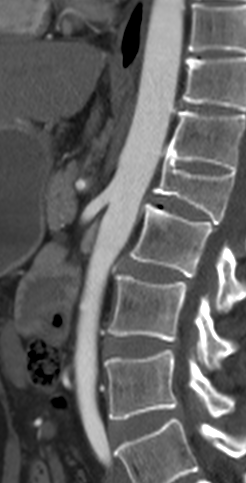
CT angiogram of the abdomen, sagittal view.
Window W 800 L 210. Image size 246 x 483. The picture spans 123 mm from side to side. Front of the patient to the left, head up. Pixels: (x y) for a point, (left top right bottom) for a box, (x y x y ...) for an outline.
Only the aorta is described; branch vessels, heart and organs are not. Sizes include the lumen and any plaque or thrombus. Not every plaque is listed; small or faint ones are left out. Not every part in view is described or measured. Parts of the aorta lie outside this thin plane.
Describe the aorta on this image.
Aorta from the descending thoracic part to the abdominal part outline (155 0 182 0 181 50 174 98 154 171 142 194 130 233 112 262 101 291 95 332 93 390 95 409 104 431 86 431 77 395 75 366 80 305 101 220 108 208 106 203 100 203 99 197 117 171 135 115): unremarkable, up to about 18 mm wide on this picture.